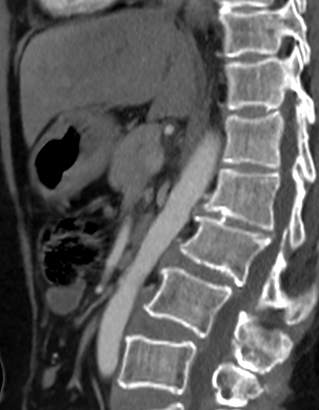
CT angiography of the abdomen, sagittal view.
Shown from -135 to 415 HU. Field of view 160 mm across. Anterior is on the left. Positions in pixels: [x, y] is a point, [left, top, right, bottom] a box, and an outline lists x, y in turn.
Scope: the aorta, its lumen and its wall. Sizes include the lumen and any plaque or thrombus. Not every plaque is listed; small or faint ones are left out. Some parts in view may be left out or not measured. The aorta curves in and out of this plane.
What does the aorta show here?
[{"segment": "abdominal aorta", "location": "outline [206, 138, 216, 138, 218, 143, 212, 170, 203, 192, 190, 207, 187, 218, 179, 230, 139, 280, 131, 308, 121, 330, 117, 347, 119, 357, 99, 358, 98, 344, 102, 320, 110, 302, 120, 288, 119, 282, 126, 277, 150, 230, 182, 178, 183, 172]", "finding": "not aneurysmal, dissected or narrowed", "size": "cut off-center by this plane"}]